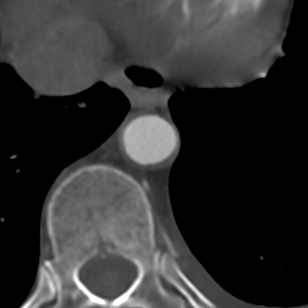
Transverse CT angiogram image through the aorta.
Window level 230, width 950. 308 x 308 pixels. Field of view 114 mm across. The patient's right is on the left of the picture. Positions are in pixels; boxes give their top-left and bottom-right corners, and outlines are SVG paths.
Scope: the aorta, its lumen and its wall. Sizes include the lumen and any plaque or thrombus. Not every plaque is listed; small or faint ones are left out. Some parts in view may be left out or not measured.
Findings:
Aorta outline M139 116H157L165 120L176 135V145L158 162H137L126 152L123 132Z: single lumen, without aneurysm or stenosis, about 19 mm across. Lumen: near 400 HU.
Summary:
No aneurysm, dissection or stenosis here.